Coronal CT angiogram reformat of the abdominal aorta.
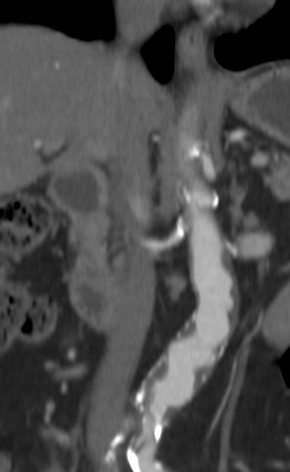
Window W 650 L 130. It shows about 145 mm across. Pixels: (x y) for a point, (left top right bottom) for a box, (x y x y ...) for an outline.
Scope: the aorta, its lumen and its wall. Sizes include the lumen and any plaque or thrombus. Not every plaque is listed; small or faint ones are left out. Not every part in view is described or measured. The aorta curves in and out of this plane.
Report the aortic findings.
Abdominal aorta outline (191 181 218 199 211 212 218 214 218 228 234 252 238 315 206 382 160 424 155 452 127 450 129 430 117 445 108 445 116 428 136 421 137 413 125 412 135 409 132 400 141 397 135 392 195 309 190 244 176 230): no aneurysm, dissection or stenosis, greatest width here about 24 mm. Lumen: outline (196 183 211 196 210 204 199 210 218 234 219 260 231 281 227 332 212 350 213 361 193 369 189 397 156 414 154 449 144 450 142 419 152 414 153 387 168 374 169 349 196 332 200 296 194 288 189 209). Non-calcified wall material: (160 372); (198 381); (234 290). Wall calcification: (117 439); (139 398); (157 432); (180 232); (215 201).